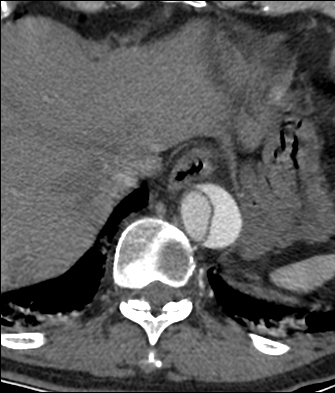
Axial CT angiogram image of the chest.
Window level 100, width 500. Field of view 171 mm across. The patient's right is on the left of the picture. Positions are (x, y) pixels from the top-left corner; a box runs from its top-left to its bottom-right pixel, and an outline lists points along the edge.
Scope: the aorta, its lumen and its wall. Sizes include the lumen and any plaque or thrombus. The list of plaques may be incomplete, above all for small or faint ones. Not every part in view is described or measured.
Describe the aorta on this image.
Descending aorta (182, 185)-(240, 247): dissection, about 28 mm wide, cut at a slant. True lumen: outline (190, 194) (193, 198) (196, 194) (201, 198) (204, 197) (210, 207) (206, 228) (201, 235) (197, 234) (194, 228) (189, 232) (183, 221) (182, 204) (186, 202) (185, 200), on the right side. False lumen: (225, 225), on the left side, near 250 HU.